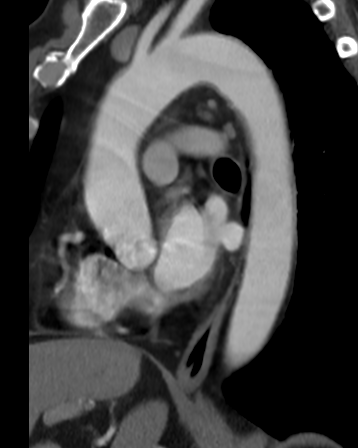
CT angiography, oblique sagittal view along the aortic arch.
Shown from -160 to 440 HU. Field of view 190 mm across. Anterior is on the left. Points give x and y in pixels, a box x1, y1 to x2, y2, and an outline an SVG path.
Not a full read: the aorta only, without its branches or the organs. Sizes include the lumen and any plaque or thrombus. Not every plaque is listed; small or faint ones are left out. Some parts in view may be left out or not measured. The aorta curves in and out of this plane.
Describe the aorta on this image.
Aorta from the ascending part to the descending thoracic part outline M197 33L231 38L261 62L277 95L287 141L293 217L284 293L259 348L235 363L227 348L250 247L257 171L254 140L239 109L212 82H196L172 98L138 138L139 183H85L97 117L116 76L166 36Z: single lumen, without aneurysm or stenosis, up to about 29 mm wide on this picture.